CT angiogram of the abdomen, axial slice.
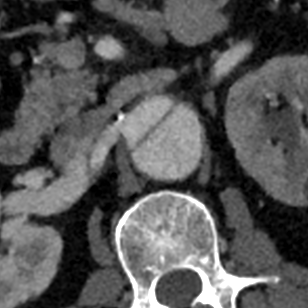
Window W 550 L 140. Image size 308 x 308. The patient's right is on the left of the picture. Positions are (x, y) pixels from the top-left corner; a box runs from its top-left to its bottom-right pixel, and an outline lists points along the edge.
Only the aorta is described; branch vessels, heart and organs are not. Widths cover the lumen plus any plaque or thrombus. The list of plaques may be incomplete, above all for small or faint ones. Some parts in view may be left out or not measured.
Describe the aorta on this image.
Abdominal aorta outline (150, 83) (155, 83) (162, 95) (186, 106) (197, 115) (203, 131) (197, 165) (180, 178) (154, 178) (135, 165) (127, 145) (116, 143) (109, 150) (109, 161) (98, 168) (91, 161) (91, 144) (97, 131) (114, 123) (123, 112) (133, 110) (143, 100) (145, 88): dissection, with two lumens. True lumen: outline (146, 95) (165, 95) (174, 102) (175, 108) (163, 115) (162, 121) (157, 123) (158, 126) (151, 133) (144, 134) (142, 145) (134, 150) (129, 149) (121, 132) (109, 150) (109, 161) (98, 168) (91, 161) (91, 144) (97, 131) (118, 119) (123, 120), along the right wall. False lumen: outline (179, 104) (197, 115) (203, 131) (201, 155) (197, 165) (180, 178) (154, 178) (135, 165) (132, 153) (143, 145), along the left posterior wall, about 210 HU. Calcified plaque: (121, 117), on the right anterior side.